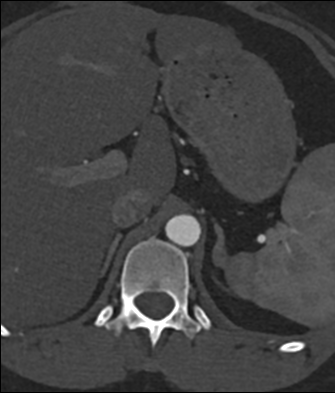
Axial CT angiography image of the aorta.
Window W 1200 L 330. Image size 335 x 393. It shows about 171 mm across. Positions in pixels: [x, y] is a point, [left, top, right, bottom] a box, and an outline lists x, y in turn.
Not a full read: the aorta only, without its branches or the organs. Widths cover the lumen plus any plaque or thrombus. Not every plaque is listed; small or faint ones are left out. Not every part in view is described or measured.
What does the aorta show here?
[{"segment": "aorta", "location": "outline [178, 216, 190, 216, 198, 225, 198, 236, 190, 244, 179, 243, 168, 235, 169, 221]", "finding": "unremarkable", "size": "diameter about 16 mm"}]